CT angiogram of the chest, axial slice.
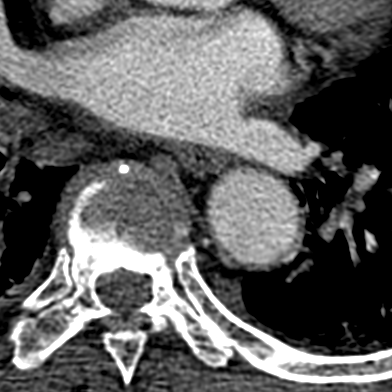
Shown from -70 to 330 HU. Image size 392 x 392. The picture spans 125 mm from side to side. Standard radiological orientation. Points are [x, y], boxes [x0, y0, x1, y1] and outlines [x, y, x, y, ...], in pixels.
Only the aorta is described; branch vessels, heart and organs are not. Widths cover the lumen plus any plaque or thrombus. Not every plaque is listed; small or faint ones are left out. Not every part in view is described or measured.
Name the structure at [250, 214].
Contrast-filled lumen of the descending thoracic aorta.
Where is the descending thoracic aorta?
[207, 168, 303, 271].
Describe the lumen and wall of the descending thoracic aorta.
Contrast-filled lumen: about 190 HU.
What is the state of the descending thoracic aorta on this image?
Mild dilatation; no dissection or stenosis.
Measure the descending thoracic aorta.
34 x 29 mm.